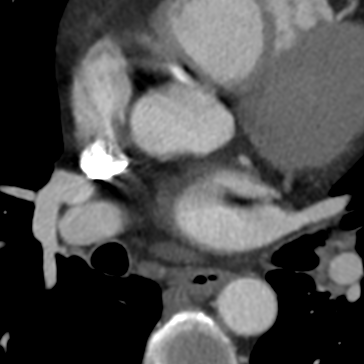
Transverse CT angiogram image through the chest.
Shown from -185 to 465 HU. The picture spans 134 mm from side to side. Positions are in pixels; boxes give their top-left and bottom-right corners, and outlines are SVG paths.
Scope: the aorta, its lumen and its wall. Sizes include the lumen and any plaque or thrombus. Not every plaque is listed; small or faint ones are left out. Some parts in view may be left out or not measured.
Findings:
Proximal ascending aorta x1=131 y1=82 x2=232 y2=154: unremarkable, short axis about 26 mm (oblique cut).
Descending thoracic aorta x1=221 y1=279 x2=276 y2=334: normal, diameter about 21 mm. Patent lumen: about 260 HU.
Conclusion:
Normal aorta here.